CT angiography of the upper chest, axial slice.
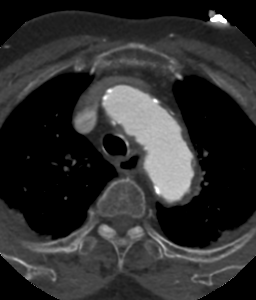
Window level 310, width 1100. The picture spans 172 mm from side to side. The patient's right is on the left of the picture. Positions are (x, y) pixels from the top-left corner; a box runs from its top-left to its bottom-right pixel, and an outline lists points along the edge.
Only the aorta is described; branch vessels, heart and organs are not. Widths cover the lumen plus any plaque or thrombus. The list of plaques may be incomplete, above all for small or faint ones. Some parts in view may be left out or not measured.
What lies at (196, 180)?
Non-calcified plaque or thrombus in the aortic arch.
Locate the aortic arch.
Outline (116, 85) (137, 88) (158, 99) (175, 113) (200, 162) (199, 185) (187, 199) (179, 202) (163, 201) (149, 189) (143, 170) (142, 146) (120, 125) (112, 124) (100, 104) (99, 93).
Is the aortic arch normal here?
Mild dilatation; no dissection or stenosis.
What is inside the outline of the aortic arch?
Lumen: outline (116, 85) (148, 94) (180, 126) (194, 172) (180, 199) (169, 202) (161, 196) (143, 168) (148, 145) (124, 131) (120, 116) (106, 113) (105, 94), near 550 HU. Non-calcified plaque or thrombus: (149, 182); (184, 134); outline (188, 142) (199, 158) (200, 181) (194, 193) (187, 199) (181, 201) (182, 197) (189, 191) (191, 181) (195, 175) (192, 167) (194, 156) (187, 145). Wall calcification: (109, 91); (155, 101); (157, 190).
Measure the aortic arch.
Seen along its length, about 38 mm in width.